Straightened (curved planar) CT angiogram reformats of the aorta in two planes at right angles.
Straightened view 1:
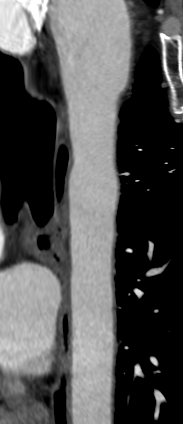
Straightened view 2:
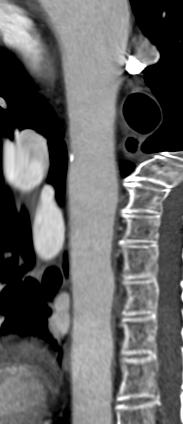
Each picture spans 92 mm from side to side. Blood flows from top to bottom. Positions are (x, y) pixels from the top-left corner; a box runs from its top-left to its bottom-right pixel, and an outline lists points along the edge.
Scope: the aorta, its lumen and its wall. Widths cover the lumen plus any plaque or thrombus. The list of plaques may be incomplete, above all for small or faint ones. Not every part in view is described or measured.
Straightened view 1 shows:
Aorta from the ascending part to the descending thoracic part outline (52, 0) (122, 0) (129, 19) (127, 78) (115, 99) (112, 136) (112, 166) (117, 188) (109, 271) (113, 336) (110, 423) (73, 422) (71, 367) (75, 292) (69, 183) (74, 148) (61, 60) (50, 26): borderline calibre in the ascending part; not dissected or narrowed, up to about 36 mm wide on this picture.
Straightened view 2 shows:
Aorta from the ascending part to the descending thoracic part outline (39, 0) (126, 0) (128, 7) (125, 45) (128, 60) (120, 67) (112, 126) (117, 202) (110, 242) (116, 270) (112, 273) (109, 312) (113, 345) (109, 366) (111, 423) (74, 423) (71, 369) (74, 299) (68, 184) (71, 120) (60, 38): no dissection or stenosis seen; the true width is hard to judge on this cut, greatest width here about 34 mm. Non-calcified wall material: (113, 262). Calcified plaque: (71, 158).
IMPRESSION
Borderline calibre of the ascending aorta. Atherosclerosis, with calcified plaque and non-calcified plaque or thrombus.